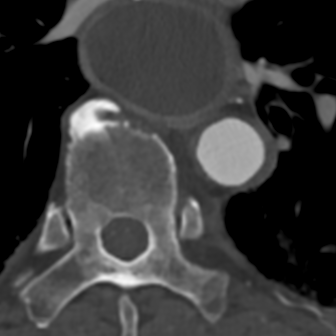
CT angiogram of the chest, axial slice.
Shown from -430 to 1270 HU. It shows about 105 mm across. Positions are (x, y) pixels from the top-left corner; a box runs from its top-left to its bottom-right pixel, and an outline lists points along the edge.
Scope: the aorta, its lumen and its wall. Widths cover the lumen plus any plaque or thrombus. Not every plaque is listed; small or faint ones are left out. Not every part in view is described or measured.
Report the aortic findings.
Descending aorta: outline (221, 119) (248, 123) (261, 136) (265, 147) (263, 164) (239, 186) (215, 182) (195, 157) (202, 132)
- finding: no aneurysm, dissection or stenosis
- size: 22 x 21 mm
- lumen: about 670 HU